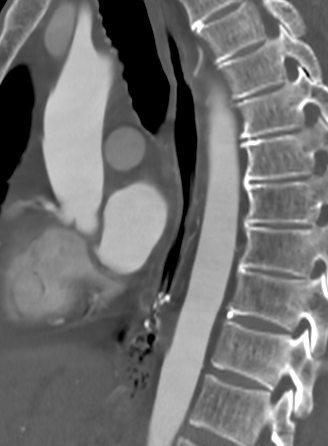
CT angiogram, oblique sagittal view along the aortic arch.
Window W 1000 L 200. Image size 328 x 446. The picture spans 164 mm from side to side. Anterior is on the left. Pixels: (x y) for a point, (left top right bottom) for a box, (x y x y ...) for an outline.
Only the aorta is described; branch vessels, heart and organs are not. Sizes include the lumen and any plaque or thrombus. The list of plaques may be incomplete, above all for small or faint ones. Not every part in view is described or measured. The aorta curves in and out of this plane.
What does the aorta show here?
Ascending aorta outline (77 47 92 47 98 55 106 57 110 63 110 81 102 118 99 147 103 167 102 188 99 194 88 196 57 196 48 178 47 163 44 161 45 112 43 109 47 106 51 91 58 83 70 51): not aneurysmal, dissected or narrowed, up to about 29 mm wide on this picture.
Aorta from the descending thoracic part to the diaphragm outline (217 96 231 116 234 133 236 176 238 178 236 181 238 183 236 185 232 256 221 301 210 326 202 363 183 418 168 445 148 445 161 372 187 300 203 233 210 180 210 128 213 114 217 110): single lumen, without aneurysm or stenosis, up to about 18 mm wide on this picture.